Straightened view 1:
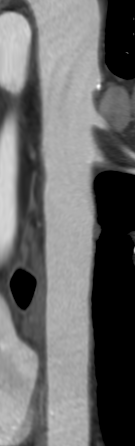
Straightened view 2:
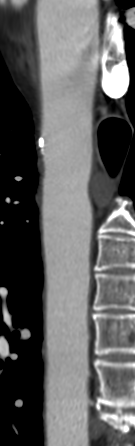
CT angiogram: the aorta straightened along its center line, two perpendicular views.
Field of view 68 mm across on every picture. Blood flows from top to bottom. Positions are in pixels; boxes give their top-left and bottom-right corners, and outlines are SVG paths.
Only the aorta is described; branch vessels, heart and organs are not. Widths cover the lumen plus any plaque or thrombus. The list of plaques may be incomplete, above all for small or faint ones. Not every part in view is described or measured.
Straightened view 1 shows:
Aorta from the ascending part to the descending thoracic part x1=27 y1=0 x2=100 y2=445: single lumen, without aneurysm or stenosis, greatest width here about 30 mm.
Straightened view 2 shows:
Aorta from the ascending part to the descending thoracic part x1=35 y1=0 x2=100 y2=445: single lumen, without aneurysm or stenosis, up to about 30 mm wide on this picture. Non-calcified wall material: (x=39, y=197). Wall calcification: (x=41, y=141).
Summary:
No aneurysm, dissection or stenosis here. Atherosclerosis, with calcified plaque and non-calcified plaque or thrombus.